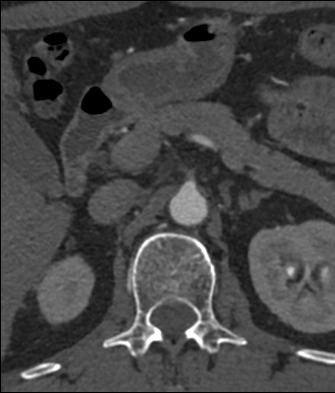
Transverse CT angiogram image through the abdomen.
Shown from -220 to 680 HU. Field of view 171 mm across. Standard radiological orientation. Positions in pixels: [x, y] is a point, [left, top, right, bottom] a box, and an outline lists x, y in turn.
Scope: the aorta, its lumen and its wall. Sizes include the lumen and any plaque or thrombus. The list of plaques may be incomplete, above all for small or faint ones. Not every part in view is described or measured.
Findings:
Abdominal aorta [170, 185, 206, 224]: not aneurysmal, dissected or narrowed, 20 x 19 mm.
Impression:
No aneurysm, dissection or stenosis here.